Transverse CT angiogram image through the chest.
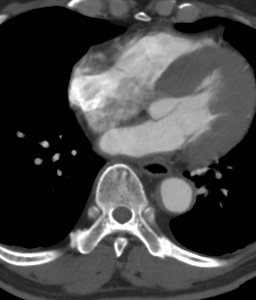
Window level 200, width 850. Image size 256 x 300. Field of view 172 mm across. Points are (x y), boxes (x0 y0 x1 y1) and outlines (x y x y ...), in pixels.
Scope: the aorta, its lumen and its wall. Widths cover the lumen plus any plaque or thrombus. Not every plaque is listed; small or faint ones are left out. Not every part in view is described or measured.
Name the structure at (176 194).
Contrast-filled lumen of the descending thoracic aorta.
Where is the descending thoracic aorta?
(162 179 190 210).
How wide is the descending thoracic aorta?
23 x 19 mm.
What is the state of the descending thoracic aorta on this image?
Not aneurysmal, dissected or narrowed.
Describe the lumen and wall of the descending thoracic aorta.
Contrast-filled lumen: near 340 HU.